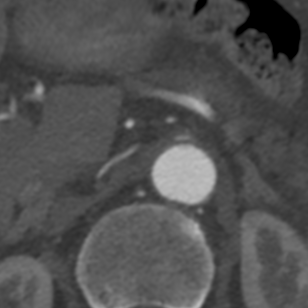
Axial CT angiography image of the aorta.
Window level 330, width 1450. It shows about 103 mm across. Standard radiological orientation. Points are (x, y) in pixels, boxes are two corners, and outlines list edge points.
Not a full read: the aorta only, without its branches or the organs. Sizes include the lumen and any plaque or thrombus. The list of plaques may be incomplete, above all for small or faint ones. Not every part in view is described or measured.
Aorta:
Aorta outline (178, 144) (193, 144) (203, 150) (215, 166) (213, 190) (200, 203) (172, 201) (154, 187) (152, 166) (156, 158): no aneurysm, dissection or stenosis, 22 x 20 mm. Lumen: near 640 HU.
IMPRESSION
No aneurysm, dissection or stenosis here.